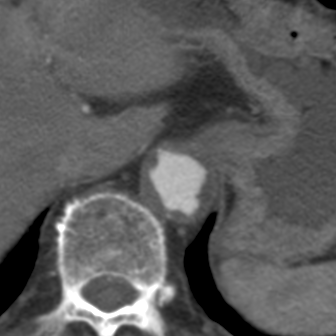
Axial CT angiogram image of the aorta.
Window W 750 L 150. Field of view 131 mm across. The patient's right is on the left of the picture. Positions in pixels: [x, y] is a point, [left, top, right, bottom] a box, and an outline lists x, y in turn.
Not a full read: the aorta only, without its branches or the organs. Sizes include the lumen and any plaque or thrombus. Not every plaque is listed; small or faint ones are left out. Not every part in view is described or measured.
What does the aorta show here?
Aorta outline [174, 143, 199, 150, 212, 167, 216, 179, 212, 199, 201, 211, 191, 216, 169, 217, 153, 203, 143, 181, 146, 162, 150, 157, 161, 146]: mild dilatation, 30 x 28 mm. Contrast-filled lumen: outline [165, 150, 193, 158, 206, 171, 204, 181, 195, 195, 199, 205, 190, 216, 178, 209, 166, 209, 148, 174, 157, 164, 157, 156], about 300 HU. Non-calcified plaque or thrombus: outline [153, 154, 157, 158, 156, 164, 146, 172, 164, 211, 153, 203, 143, 181, 146, 162], along the right wall; outline [174, 143, 199, 150, 214, 172, 216, 186, 212, 199, 199, 212, 200, 202, 196, 195, 205, 181, 207, 171, 193, 157, 165, 149, 165, 146], along the left anterior wall.